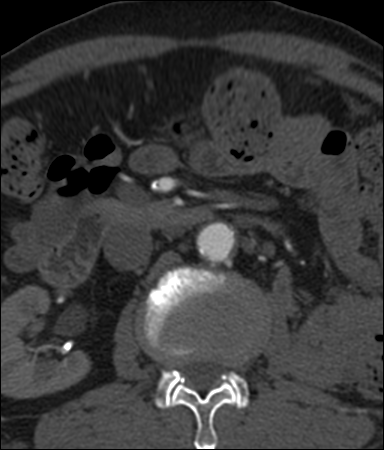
CT angiogram of the abdomen, axial slice.
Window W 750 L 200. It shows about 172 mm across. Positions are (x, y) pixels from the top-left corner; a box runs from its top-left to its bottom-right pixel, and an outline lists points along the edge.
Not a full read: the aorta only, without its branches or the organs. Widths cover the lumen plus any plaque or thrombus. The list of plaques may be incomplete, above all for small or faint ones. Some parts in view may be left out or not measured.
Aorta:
Abdominal aorta outline (208, 221) (227, 222) (236, 231) (237, 250) (228, 263) (209, 263) (203, 260) (195, 249) (195, 234) (198, 228): not aneurysmal, dissected or narrowed, diameter about 20 mm. Patent lumen: (216, 241). Non-calcified wall material: (233, 251), on the left posterior side.
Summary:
No aneurysm, dissection or stenosis here. Atherosclerosis, with non-calcified plaque or thrombus.